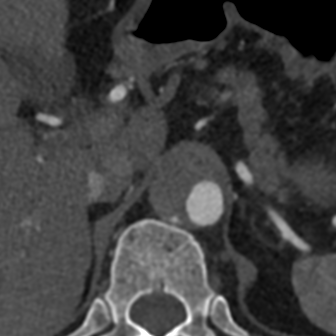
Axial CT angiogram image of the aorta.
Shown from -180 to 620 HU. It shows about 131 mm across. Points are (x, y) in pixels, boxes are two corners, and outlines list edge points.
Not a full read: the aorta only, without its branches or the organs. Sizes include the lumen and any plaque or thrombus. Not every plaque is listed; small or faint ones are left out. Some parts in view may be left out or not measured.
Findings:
Aorta outline (178, 158) (204, 161) (218, 175) (222, 185) (222, 211) (213, 222) (196, 227) (173, 226) (154, 207) (154, 179) (164, 165): dissection, with two lumens, about 28 mm across. True lumen: (205, 204), along the left posterior wall. False lumen: (173, 186), on the right anterior side, near 70 HU.
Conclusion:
Dissection of the aorta.